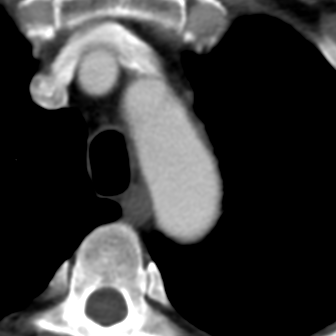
Transverse CT angiogram image through the upper chest.
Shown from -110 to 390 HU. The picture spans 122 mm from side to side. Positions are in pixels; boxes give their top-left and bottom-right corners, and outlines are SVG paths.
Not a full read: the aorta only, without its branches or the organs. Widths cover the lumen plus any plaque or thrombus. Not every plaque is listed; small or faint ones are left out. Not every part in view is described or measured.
FINDINGS
Aortic arch x1=125 y1=73 x2=218 y2=238: normal, seen along its length, about 24 mm in width.
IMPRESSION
In the parts described, normal aorta here.